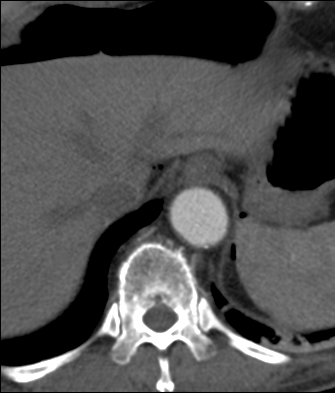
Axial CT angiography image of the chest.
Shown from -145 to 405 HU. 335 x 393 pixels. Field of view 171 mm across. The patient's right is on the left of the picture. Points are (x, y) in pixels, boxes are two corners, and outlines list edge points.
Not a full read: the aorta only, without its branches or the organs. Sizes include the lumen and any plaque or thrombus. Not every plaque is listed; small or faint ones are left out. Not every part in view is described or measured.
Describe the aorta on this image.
Descending aorta (170, 187)-(227, 248): no aneurysm, dissection or stenosis, diameter about 30 mm.